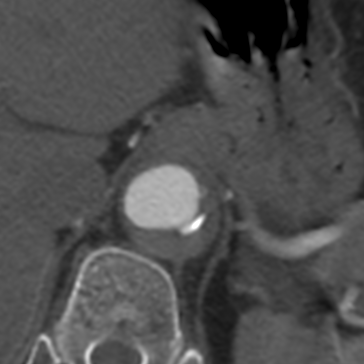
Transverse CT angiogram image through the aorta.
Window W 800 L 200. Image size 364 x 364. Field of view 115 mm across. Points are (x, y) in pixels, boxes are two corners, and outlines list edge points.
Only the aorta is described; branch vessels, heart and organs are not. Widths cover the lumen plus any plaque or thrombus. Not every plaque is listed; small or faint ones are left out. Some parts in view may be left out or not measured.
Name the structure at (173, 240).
False lumen of the aorta.
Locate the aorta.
Outline (159, 164) (185, 167) (213, 197) (213, 231) (193, 251) (159, 251) (124, 213) (122, 199) (127, 186) (140, 173).
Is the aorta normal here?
Dissection, with two lumens.
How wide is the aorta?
Measuring 31 by 25 mm.
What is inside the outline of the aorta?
True lumen: outline (159, 164) (178, 164) (192, 174) (199, 196) (187, 225) (137, 226) (124, 213) (122, 199) (127, 186) (140, 173), along the right anterior wall. False lumen: outline (198, 183) (209, 191) (215, 203) (213, 231) (193, 251) (159, 251) (144, 238) (139, 227) (184, 226) (186, 232) (196, 230) (203, 218) (195, 214) (197, 199) (203, 191) (197, 188), on the left posterior side, about 70 HU.